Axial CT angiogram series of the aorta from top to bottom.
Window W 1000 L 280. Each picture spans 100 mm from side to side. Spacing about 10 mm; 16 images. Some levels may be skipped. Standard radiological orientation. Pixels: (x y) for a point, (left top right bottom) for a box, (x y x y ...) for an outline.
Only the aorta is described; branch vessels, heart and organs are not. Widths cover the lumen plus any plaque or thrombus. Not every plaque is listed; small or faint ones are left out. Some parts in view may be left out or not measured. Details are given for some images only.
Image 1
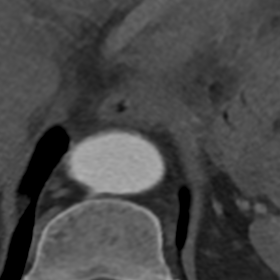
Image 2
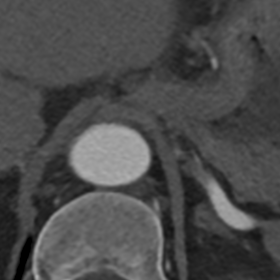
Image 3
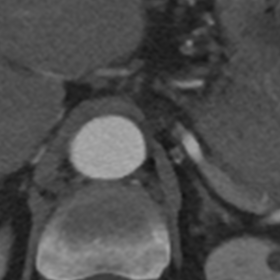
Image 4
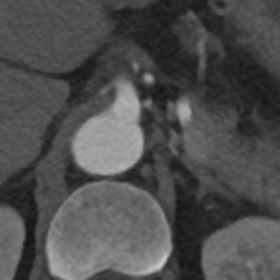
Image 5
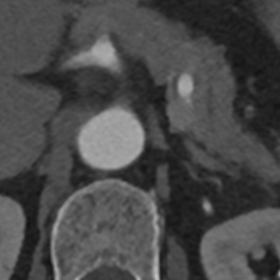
Image 5. Abdominal aorta (79 110 144 169): no aneurysm, dissection or stenosis, measuring 24 by 21 mm.
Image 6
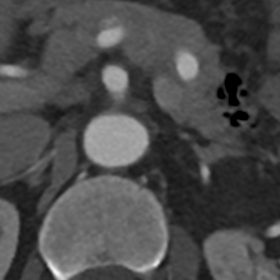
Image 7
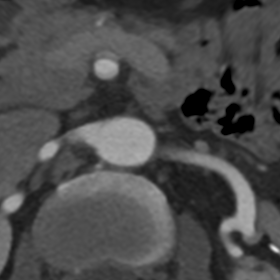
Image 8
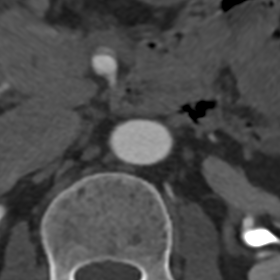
Image 8. Abdominal aorta (111 119 170 163): single lumen, without aneurysm or stenosis, about 16 mm wide, cut at a slant.
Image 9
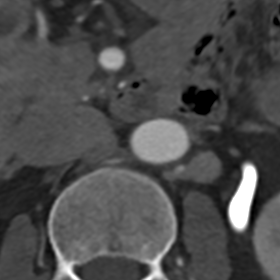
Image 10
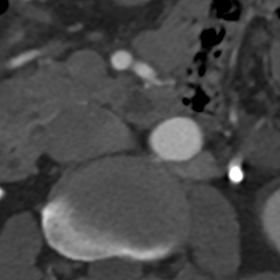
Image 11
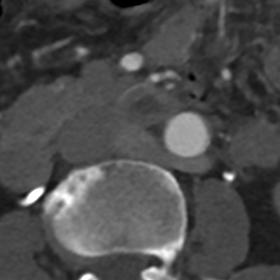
Image 9. Abdominal aorta (132 119 187 162): no aneurysm, dissection or stenosis, short axis about 16 mm (oblique cut).
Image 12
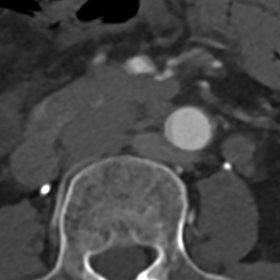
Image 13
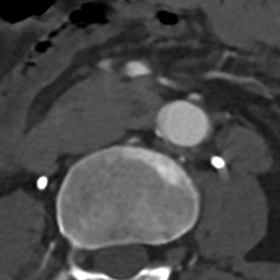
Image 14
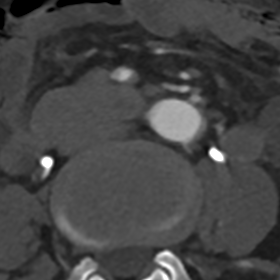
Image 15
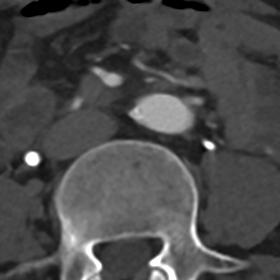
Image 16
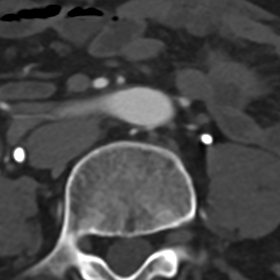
Image 12. Abdominal aorta (165 108 209 148): single lumen, without aneurysm or stenosis, about 16 mm across.
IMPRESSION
No aneurysm, dissection or stenosis on these images.